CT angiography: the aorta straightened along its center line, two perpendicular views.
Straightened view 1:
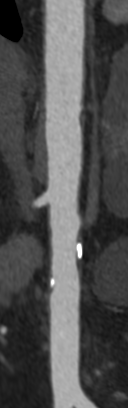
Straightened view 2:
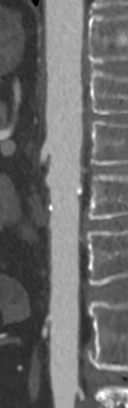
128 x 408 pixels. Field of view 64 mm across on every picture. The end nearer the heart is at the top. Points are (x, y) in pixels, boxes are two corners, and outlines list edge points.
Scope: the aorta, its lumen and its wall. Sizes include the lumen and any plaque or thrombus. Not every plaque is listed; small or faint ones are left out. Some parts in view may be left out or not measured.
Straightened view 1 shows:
Aorta from the diaphragm to the abdominal part (41, 0)-(87, 407): not aneurysmal, dissected or narrowed, greatest width here about 19 mm. Wall calcification: (52, 282); (79, 248).
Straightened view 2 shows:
Aorta from the diaphragm to the abdominal part (42, 0)-(83, 407): not aneurysmal, dissected or narrowed, up to about 18 mm wide on this picture. Wall calcification: (50, 207); (79, 191).
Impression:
No aneurysm, dissection or stenosis here. Atherosclerosis, with calcified plaque.